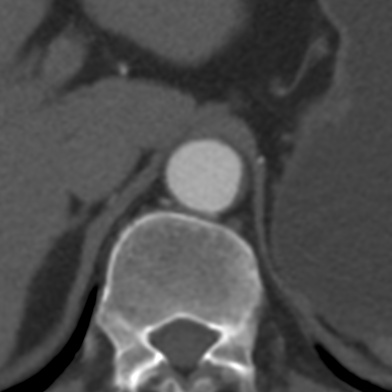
Transverse CT angiogram image through the aorta.
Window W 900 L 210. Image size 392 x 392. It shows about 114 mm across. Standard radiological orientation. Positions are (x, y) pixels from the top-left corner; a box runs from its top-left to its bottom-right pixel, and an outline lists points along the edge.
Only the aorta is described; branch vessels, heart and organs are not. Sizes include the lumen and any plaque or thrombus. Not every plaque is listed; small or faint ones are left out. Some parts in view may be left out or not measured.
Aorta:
Aorta (166, 140)-(241, 212): not aneurysmal, dissected or narrowed, diameter about 22 mm.
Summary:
No aneurysm, dissection or stenosis here.